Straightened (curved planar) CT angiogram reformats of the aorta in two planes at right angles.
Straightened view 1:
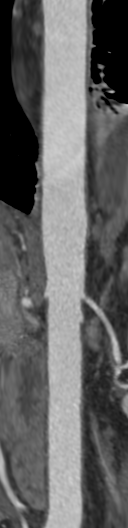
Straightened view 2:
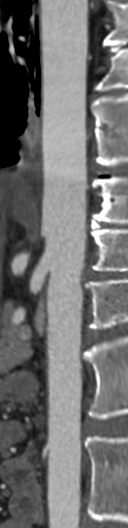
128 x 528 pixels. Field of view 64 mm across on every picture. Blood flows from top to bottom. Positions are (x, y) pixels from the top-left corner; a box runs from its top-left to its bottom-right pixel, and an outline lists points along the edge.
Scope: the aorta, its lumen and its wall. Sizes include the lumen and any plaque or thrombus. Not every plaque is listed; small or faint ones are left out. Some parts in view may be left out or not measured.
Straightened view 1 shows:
Aorta from the descending thoracic part to the abdominal part (42, 0)-(86, 527): unremarkable, up to about 22 mm wide on this picture.
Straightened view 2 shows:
Aorta from the descending thoracic part to the abdominal part (40, 0)-(86, 527): normal, greatest width here about 22 mm.
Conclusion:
Normal aorta here.